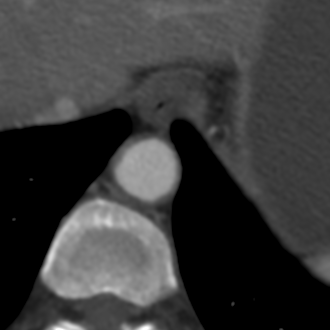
CT angiogram of the chest, axial slice.
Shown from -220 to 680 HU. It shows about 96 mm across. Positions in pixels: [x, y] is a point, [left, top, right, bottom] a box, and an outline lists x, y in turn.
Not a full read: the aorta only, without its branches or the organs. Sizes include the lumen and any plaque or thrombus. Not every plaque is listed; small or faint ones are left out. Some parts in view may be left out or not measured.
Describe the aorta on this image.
Descending thoracic aorta: [113, 135, 181, 201]
- finding: single lumen, without aneurysm or stenosis
- size: about 20 mm across
- lumen: outline [143, 140, 162, 142, 176, 163, 172, 187, 153, 201, 128, 192, 115, 177, 125, 149]